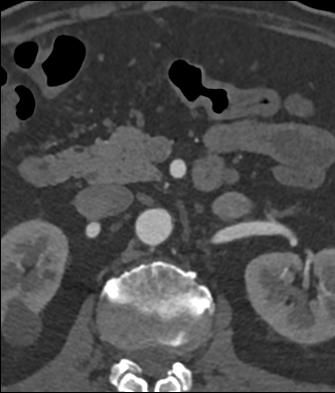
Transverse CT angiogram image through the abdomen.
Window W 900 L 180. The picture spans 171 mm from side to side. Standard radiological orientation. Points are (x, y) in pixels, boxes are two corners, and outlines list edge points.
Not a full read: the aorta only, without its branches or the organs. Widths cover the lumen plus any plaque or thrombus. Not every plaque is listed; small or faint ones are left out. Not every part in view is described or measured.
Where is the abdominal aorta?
(136, 210)-(169, 243).
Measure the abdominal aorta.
Measuring 18 by 17 mm.
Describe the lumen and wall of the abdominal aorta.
Contrast-filled lumen: near 330 HU.
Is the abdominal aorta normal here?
No aneurysm, dissection or stenosis.